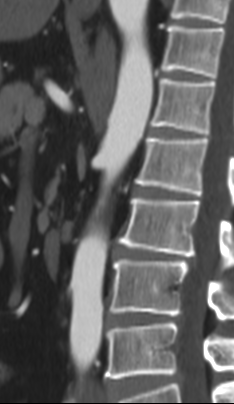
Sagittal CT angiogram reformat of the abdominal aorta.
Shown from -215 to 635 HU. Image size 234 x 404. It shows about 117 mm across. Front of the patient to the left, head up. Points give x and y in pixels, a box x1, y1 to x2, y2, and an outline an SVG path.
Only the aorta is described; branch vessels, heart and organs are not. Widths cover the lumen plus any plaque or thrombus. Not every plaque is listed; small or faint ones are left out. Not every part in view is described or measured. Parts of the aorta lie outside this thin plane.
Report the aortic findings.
[{"segment": "aorta from the descending thoracic part to the abdominal part", "location": "outline M110 0H146L141 35L152 77V94L144 129L131 153L114 174V178L119 179L118 183L107 182L106 169L102 168L98 160V154L106 137L108 120L114 107L127 45L126 34L112 12Z", "finding": "single lumen, without aneurysm or stenosis", "size": "up to about 18 mm wide on this picture", "non-calcified wall material": "(x=114, y=181)"},
{"segment": "abdominal aorta", "location": "outline M102 196H112L113 200L110 202L111 213L106 214L105 224V260L99 292L102 306L101 332L94 358L87 365H78L71 345L74 309L72 277L76 252L83 240V231L88 228L95 209L99 208V199Z", "finding": "no aneurysm, dissection or stenosis", "size": "up to about 15 mm wide on this picture", "non-calcified wall material": "(x=98, y=222)"}]